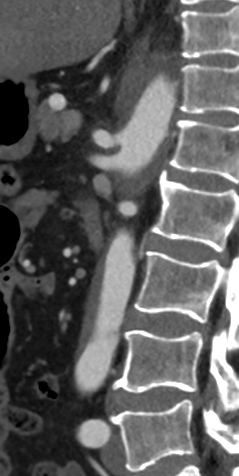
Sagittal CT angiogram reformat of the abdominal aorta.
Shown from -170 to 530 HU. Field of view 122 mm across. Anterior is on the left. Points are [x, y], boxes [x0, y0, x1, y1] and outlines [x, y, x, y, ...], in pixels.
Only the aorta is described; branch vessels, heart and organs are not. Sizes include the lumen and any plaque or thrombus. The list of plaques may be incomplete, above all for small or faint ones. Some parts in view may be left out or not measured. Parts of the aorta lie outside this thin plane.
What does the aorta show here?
Aorta from the diaphragm to the abdominal part outline [159, 53, 172, 55, 180, 76, 171, 139, 155, 178, 142, 183, 145, 192, 133, 203, 117, 203, 101, 165, 115, 150, 105, 146, 106, 132, 119, 127, 111, 112, 131, 85, 132, 72]: non-enhancing thickening of the wall that narrows the lumen, up to about 27 mm wide on this picture. Lumen: [146, 127], about 320 HU. Wall thickening: [117, 148]; [128, 186]; [159, 66].
Abdominal aorta outline [119, 229, 127, 230, 134, 240, 135, 278, 102, 386, 80, 389, 72, 368, 73, 351, 89, 310, 86, 297, 92, 290, 88, 288, 96, 276, 105, 240, 113, 237, 106, 235]: not aneurysmal, dissected or narrowed, up to about 19 mm wide on this picture. Lumen: [111, 312]. Non-calcified plaque or thrombus: [93, 303].